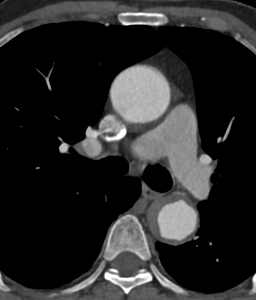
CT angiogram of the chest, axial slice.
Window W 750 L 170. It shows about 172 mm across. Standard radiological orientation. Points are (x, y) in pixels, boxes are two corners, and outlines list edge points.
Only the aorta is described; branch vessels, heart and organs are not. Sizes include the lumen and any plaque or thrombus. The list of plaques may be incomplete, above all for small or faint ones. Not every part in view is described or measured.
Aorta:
Ascending aorta (111, 66)-(169, 122): borderline calibre; not dissected or narrowed, diameter about 39 mm. Contrast-filled lumen: about 320 HU.
Descending thoracic aorta (148, 193)-(196, 243): non-enhancing wall thickening beside the lumen, measuring 34 by 33 mm. Contrast-filled lumen: outline (179, 200) (183, 200) (194, 210) (196, 221) (193, 230) (185, 237) (178, 240) (162, 236) (157, 219) (159, 212) (165, 205), taking 60% of the vessel's area. Wall thickening: (155, 207), along the right anterior wall, near 70 HU.
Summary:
Borderline calibre of the ascending aorta. Non-enhancing wall thickening of the descending thoracic aorta.